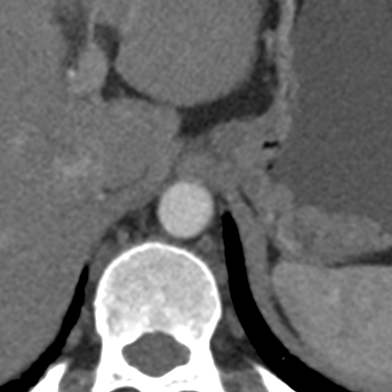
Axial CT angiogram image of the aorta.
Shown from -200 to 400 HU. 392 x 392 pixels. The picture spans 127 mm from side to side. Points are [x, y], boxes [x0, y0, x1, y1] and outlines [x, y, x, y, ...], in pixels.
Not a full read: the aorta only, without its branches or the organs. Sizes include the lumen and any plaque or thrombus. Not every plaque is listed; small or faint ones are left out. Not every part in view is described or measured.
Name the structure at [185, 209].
Contrast-filled lumen of the aorta.
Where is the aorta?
[161, 185, 210, 235].
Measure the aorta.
17 x 15 mm.
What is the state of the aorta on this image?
Unremarkable.
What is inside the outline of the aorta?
Contrast-filled lumen: near 220 HU.